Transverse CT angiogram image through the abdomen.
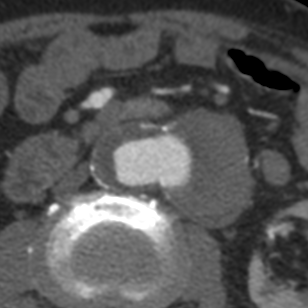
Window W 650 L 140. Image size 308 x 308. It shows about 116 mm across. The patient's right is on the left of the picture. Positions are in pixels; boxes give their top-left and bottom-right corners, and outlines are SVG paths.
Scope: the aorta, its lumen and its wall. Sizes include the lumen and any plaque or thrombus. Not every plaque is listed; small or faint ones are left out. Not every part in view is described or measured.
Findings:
Abdominal aorta x1=91 y1=109 x2=252 y2=224: aneurysm, measuring 63 by 39 mm. Contrast-filled lumen: outline M166 134L177 138L188 149L190 170L184 183L171 187H164L159 182L128 185L117 179L114 152L123 143Z, on the right side, about 280 HU. Non-calcified plaque or thrombus: outline M141 127L158 130L160 134L123 142L113 152V160L116 179L127 184L128 188L105 187L94 177V147L116 129Z, along the right wall; outline M197 109L223 113L236 122L243 138L241 149L252 170V199L245 210L227 224H201L192 215L174 207L164 194V188L181 186L191 176L189 149L168 131L181 116Z, along the left wall.
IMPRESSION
Aneurysm of the abdominal aorta. Non-calcified plaque or thrombus.